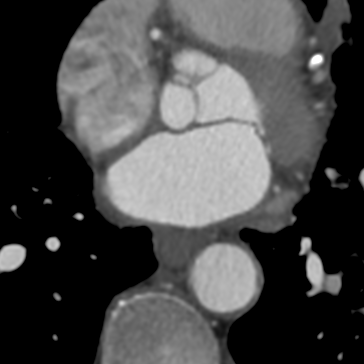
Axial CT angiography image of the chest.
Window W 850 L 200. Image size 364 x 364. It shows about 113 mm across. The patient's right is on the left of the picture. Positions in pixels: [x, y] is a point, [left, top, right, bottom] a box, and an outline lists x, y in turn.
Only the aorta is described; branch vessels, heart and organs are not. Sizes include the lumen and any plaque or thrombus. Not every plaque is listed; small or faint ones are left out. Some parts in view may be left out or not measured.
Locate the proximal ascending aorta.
[185, 99].
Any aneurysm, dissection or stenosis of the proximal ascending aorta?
No dissection or stenosis seen.
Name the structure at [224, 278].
Patent lumen of the descending aorta.
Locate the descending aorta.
[193, 246, 254, 312].
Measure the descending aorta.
Diameter about 20 mm.
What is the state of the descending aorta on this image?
Single lumen, without aneurysm or stenosis.
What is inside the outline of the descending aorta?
Patent lumen: about 360 HU.